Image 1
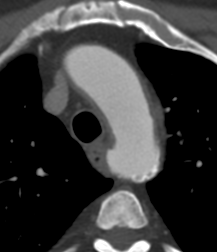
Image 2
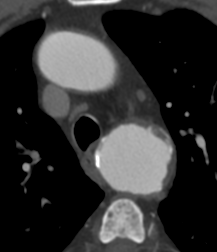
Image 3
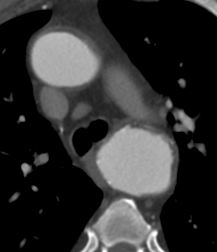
Axial CT angiography series of the aorta from top to bottom.
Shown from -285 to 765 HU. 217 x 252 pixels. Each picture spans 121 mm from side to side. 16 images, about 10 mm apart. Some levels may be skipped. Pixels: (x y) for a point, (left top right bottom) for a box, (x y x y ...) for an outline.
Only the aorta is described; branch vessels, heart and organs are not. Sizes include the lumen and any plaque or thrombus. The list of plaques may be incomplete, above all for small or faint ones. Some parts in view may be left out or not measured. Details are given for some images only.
Image 2. Ascending aorta (39 32 113 89): not aneurysmal, dissected or narrowed, about 31 mm wide, cut at a slant. Descending aorta (95 125 172 195): aneurysmal, diameter about 41 mm. Calcified plaque: (97 158), on the right side.
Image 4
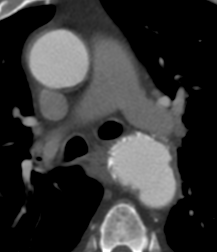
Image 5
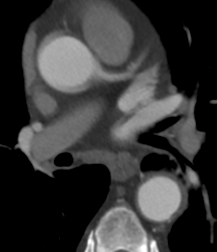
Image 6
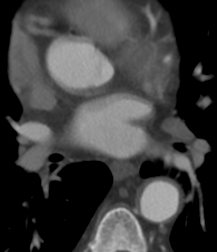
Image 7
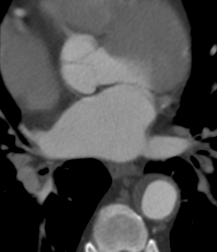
Image 4. Ascending aorta (31 31 86 85): single lumen, without aneurysm or stenosis, 32 x 31 mm. Descending aorta (108 132 174 206): aneurysmal dilatation, about 33 mm wide, cut at a slant. Calcified plaque: (110 162), on the right anterior side.
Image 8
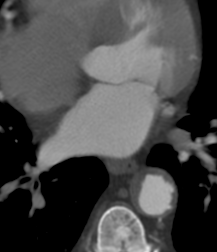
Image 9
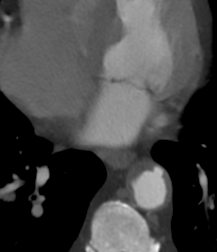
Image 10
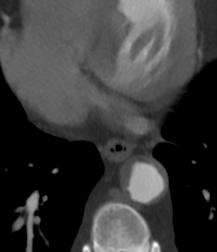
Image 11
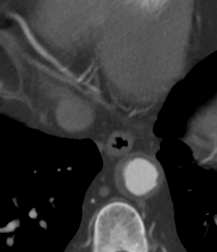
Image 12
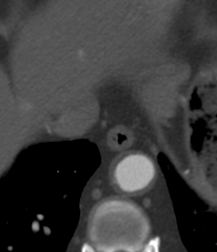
Image 8. Descending aorta (139 177 176 215): single lumen, without aneurysm or stenosis, about 21 mm across. Non-calcified plaque or thrombus: (173 199), along the left posterior wall.
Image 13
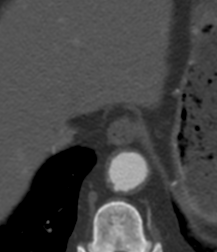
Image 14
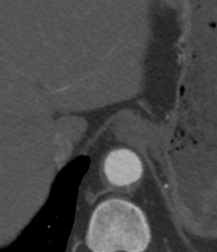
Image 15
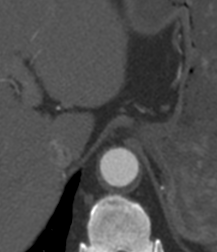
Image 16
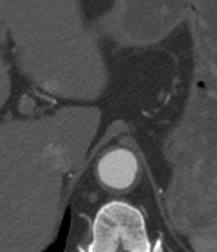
Image 16. Aorta (100 150 135 186): single lumen, without aneurysm or stenosis, about 21 mm across.
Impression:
Aneurysm of the descending aorta, seen from images 2 to 4, widest on image 3 (short axis about 39 mm). Calcified and non-calcified wall material.